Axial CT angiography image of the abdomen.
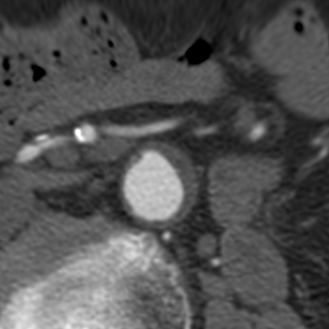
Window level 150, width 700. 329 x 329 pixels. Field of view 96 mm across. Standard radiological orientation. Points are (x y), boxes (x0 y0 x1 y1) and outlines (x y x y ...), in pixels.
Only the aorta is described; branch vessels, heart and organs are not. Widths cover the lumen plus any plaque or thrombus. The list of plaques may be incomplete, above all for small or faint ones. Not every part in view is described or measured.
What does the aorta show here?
Abdominal aorta (121 146 196 221): not aneurysmal, dissected or narrowed, 23 x 22 mm. Contrast-filled lumen: outline (144 151 159 153 175 169 180 181 180 204 165 219 145 219 135 214 123 190 128 170). Non-calcified wall material: (134 158), on the right anterior side; outline (155 146 177 148 194 165 196 195 184 214 178 212 183 188 176 169 154 150), along the left wall.